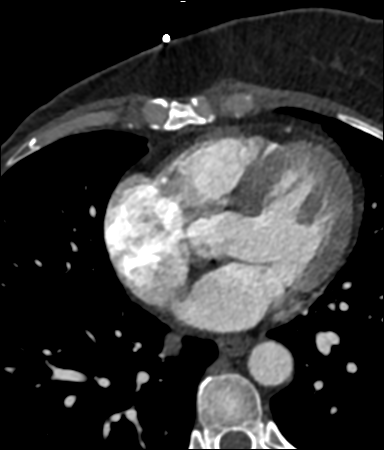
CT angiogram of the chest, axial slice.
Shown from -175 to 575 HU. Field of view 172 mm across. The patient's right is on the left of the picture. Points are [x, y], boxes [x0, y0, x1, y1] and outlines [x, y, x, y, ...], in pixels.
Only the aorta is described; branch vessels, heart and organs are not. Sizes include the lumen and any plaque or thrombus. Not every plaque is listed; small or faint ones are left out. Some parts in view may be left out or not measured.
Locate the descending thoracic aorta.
Outline [264, 342, 273, 342, 283, 347, 290, 356, 290, 372, 277, 384, 261, 383, 251, 373, 249, 359, 252, 351].
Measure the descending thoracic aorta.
Measuring 20 by 19 mm.
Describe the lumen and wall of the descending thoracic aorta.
Lumen: about 340 HU.
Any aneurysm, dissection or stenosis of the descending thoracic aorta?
Normal.